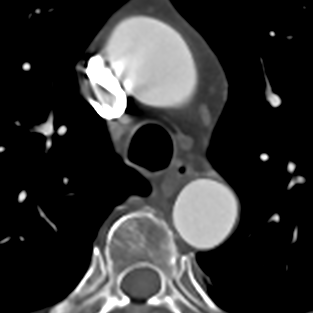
Axial CT angiogram image of the chest.
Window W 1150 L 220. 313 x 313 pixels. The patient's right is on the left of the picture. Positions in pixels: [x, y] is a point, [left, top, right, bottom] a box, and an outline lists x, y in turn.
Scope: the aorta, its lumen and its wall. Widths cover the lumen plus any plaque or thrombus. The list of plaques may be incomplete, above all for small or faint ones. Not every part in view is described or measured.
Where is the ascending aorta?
[108, 18, 195, 104].
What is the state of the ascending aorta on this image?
No aneurysm, dissection or stenosis.
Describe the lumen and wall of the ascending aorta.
Contrast-filled lumen: about 520 HU.
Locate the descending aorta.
[173, 179, 236, 247].
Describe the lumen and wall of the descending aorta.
Contrast-filled lumen: about 520 HU.
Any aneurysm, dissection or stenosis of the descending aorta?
Single lumen, without aneurysm or stenosis.